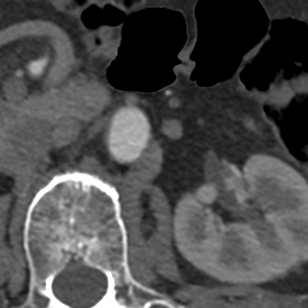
CT angiogram of the abdomen, axial slice.
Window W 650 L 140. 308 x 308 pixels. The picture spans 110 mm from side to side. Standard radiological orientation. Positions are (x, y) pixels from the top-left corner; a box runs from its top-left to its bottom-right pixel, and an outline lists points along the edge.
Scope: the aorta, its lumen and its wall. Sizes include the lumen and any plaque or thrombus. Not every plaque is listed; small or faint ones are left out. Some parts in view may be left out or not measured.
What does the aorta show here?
[{"segment": "abdominal aorta", "location": "(108, 109)-(148, 160)", "finding": "single lumen, without aneurysm or stenosis", "size": "about 14 mm wide, cut at a slant", "contrast-filled lumen": "near 250 HU"}]